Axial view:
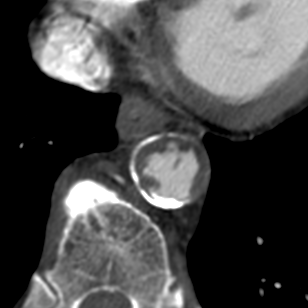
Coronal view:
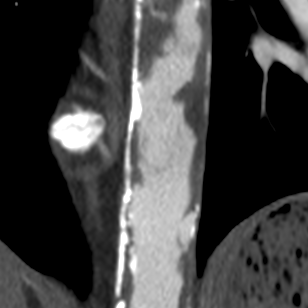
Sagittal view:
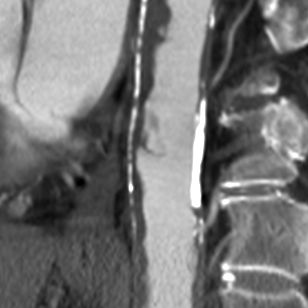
Enlarged CT angiography views of one spot on the aorta in three planes.
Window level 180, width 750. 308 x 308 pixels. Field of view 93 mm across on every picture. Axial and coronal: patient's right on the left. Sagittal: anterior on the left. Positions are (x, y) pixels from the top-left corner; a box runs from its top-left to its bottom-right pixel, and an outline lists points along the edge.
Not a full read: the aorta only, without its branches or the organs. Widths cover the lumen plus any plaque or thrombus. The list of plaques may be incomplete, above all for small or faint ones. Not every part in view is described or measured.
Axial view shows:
Aorta (129, 132)-(211, 207): non-enhancing wall thickening beside a narrowed lumen, diameter about 24 mm. Lumen: outline (168, 152) (176, 154) (174, 170) (187, 153) (195, 160) (195, 171) (183, 198) (162, 194) (161, 180) (144, 172) (153, 155), taking 30% of the vessel's area. Wall thickening: (151, 182), on the right posterior side; outline (173, 132) (195, 137) (204, 146) (211, 177) (208, 191) (200, 199) (189, 190) (198, 167) (190, 151) (156, 152) (147, 167) (141, 171) (136, 168) (138, 153) (148, 143), on the left anterior side. Calcified plaque: (135, 177), along the right wall; (150, 139), on the right anterior side; (173, 204), along the posterior wall.
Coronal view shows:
Aorta from the descending thoracic part to the diaphragm (111, 0)-(214, 307): non-enhancing wall thickening beside a narrowed lumen, greatest width here about 24 mm. Lumen: (160, 205). Wall thickening: (158, 30); (192, 97). Calcified plaque: (135, 112).
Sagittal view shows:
Aorta from the descending thoracic part to the diaphragm (123, 0)-(213, 307): non-enhancing wall thickening beside a narrowed lumen, greatest width here about 23 mm. Lumen: (171, 166). Wall thickening: (158, 16). Calcified plaque: (137, 73); (143, 9); (195, 186).
IMPRESSION
Non-enhancing wall thickening of the descending aorta. Aortic wall calcification.